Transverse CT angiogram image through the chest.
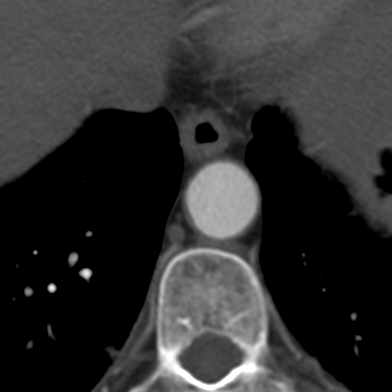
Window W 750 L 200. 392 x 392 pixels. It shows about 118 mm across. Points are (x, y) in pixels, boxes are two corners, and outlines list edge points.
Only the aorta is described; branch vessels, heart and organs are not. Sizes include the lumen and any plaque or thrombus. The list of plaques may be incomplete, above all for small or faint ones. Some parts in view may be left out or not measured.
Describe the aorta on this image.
[{"segment": "descending aorta", "location": "outline (213, 163) (241, 167) (257, 192) (254, 215) (238, 233) (228, 237) (203, 233) (186, 205) (191, 181)", "finding": "not aneurysmal, dissected or narrowed", "size": "23 x 21 mm", "contrast-filled lumen": "near 330 HU"}]